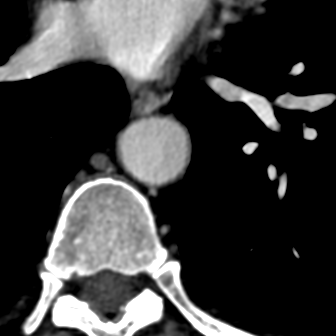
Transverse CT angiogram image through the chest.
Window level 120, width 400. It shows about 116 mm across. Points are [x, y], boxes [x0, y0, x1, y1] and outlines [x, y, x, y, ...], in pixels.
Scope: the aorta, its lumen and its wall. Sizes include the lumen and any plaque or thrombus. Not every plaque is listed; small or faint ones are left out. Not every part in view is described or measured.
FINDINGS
Descending thoracic aorta [122, 120, 185, 183]: no aneurysm, dissection or stenosis, diameter about 22 mm.
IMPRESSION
No aneurysm, dissection or stenosis here.